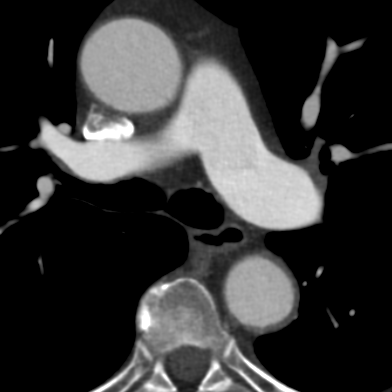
CT of the chest, axial slice.
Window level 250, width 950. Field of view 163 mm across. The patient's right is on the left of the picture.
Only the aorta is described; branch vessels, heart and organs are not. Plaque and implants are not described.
Aortic parts shown: ascending aorta and descending aorta.
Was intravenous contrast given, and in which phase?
Contrast-enhanced, arterial phase. The aortic blood measures about 390 HU.
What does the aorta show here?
No aneurysm or dissection.